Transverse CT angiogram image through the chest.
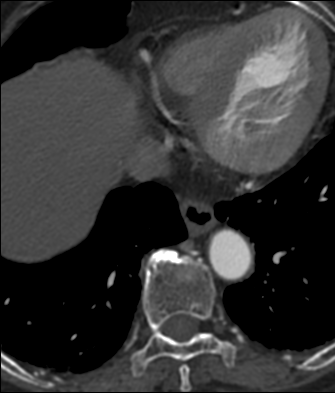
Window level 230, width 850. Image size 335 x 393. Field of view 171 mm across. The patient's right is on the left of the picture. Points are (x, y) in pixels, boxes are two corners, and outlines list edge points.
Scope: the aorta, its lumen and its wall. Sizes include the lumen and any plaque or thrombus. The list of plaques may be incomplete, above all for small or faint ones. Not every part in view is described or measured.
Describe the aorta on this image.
Descending thoracic aorta: outline (223, 231) (237, 234) (247, 245) (249, 251) (247, 268) (235, 278) (221, 275) (211, 261) (212, 241) (217, 234)
- finding: no aneurysm, dissection or stenosis
- size: short axis about 20 mm (oblique cut)
- patent lumen: near 420 HU